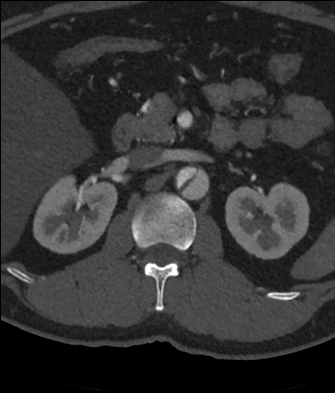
Transverse CT angiography image through the abdomen.
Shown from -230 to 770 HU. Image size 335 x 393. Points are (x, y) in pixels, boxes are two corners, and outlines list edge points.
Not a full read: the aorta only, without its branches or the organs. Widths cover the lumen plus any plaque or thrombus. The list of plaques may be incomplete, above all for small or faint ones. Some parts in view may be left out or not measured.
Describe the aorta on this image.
Abdominal aorta outline (186, 166) (202, 170) (206, 174) (207, 189) (205, 194) (201, 197) (187, 198) (177, 186) (178, 173): dissected, with a true and a false lumen. True lumen: outline (186, 166) (192, 168) (194, 172) (193, 176) (188, 178) (178, 187) (178, 173), along the right anterior wall. False lumen: (197, 188), along the left posterior wall, about 260 HU.